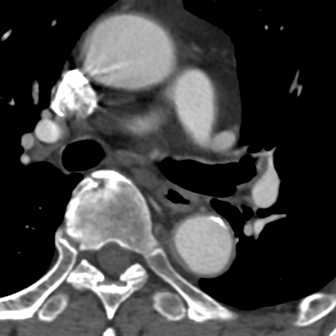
Transverse CT angiography image through the chest.
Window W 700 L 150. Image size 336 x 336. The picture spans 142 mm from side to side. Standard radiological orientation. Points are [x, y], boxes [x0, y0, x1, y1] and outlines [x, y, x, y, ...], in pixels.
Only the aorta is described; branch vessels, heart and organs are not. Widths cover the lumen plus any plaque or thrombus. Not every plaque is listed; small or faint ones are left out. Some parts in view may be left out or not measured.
Findings:
Ascending aorta outline [115, 15, 143, 16, 167, 32, 175, 56, 173, 71, 167, 77, 144, 87, 128, 88, 106, 85, 85, 72, 85, 40, 99, 23]: single lumen, without dissection or stenosis; this cut does not show the true width, short axis about 31 mm (oblique cut). Contrast-filled lumen: about 280 HU.
Descending thoracic aorta outline [197, 214, 212, 214, 221, 218, 232, 234, 229, 259, 214, 274, 187, 271, 169, 253, 168, 238, 171, 230, 179, 222]: not aneurysmal, dissected or narrowed, 28 x 26 mm. Contrast-filled lumen: near 300 HU. Non-calcified wall material: outline [171, 232, 176, 253, 184, 262, 182, 267, 169, 253, 168, 240], along the right wall.
Summary:
No dissection or stenosis here. Atherosclerosis, with non-calcified plaque or thrombus.